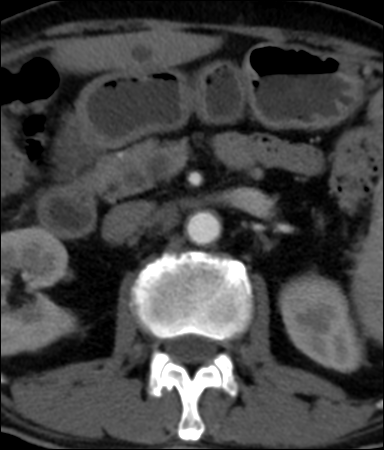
CT angiogram of the abdomen, axial slice.
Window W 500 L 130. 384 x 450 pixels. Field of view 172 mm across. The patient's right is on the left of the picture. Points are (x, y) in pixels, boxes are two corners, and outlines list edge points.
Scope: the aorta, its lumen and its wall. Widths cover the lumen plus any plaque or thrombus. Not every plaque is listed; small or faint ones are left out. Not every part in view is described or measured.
FINDINGS
Abdominal aorta (189, 213)-(218, 242): not aneurysmal, dissected or narrowed, diameter about 14 mm.
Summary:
No aneurysm, dissection or stenosis here.